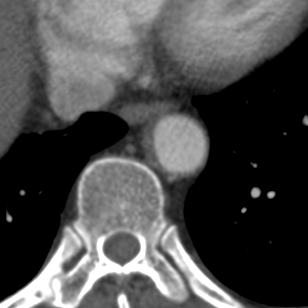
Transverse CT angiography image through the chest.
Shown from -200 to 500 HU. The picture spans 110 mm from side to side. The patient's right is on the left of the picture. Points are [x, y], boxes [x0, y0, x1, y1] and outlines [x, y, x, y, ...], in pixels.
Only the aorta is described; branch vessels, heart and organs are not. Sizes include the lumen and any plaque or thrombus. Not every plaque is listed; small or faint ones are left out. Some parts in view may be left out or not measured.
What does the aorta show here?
Descending thoracic aorta [145, 114, 205, 174]: single lumen, without aneurysm or stenosis, diameter about 22 mm. Lumen: outline [170, 115, 186, 117, 202, 131, 205, 152, 191, 171, 168, 171, 159, 162, 154, 148, 154, 131, 158, 123], about 260 HU. Non-calcified plaque or thrombus: [149, 134], on the right anterior side; [151, 156], on the right posterior side.